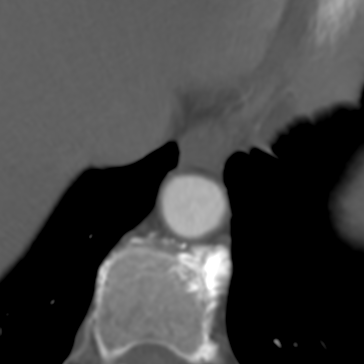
Axial CT angiogram image of the aorta.
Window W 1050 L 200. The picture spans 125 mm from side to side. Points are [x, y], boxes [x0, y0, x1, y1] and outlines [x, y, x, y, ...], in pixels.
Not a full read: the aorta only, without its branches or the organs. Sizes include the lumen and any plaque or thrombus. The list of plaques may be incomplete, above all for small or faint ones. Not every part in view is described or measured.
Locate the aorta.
[163, 177, 223, 236].
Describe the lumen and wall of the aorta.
Patent lumen: near 390 HU.
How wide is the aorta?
21 x 21 mm.
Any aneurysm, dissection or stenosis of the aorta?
No aneurysm, dissection or stenosis.